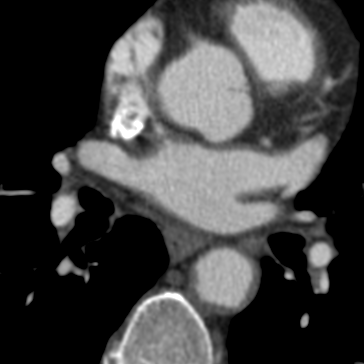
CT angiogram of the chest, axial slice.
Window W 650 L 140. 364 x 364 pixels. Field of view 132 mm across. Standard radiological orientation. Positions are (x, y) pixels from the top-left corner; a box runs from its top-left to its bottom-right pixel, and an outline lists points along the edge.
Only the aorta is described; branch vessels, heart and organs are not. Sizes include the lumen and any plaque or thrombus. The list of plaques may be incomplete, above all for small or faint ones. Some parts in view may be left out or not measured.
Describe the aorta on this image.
Proximal ascending aorta: (161, 45)-(248, 140)
- finding: single lumen, without aneurysm or stenosis
- size: short axis about 30 mm (oblique cut)
- lumen: about 270 HU
Descending thoracic aorta: (190, 250)-(256, 311)
- finding: no aneurysm, dissection or stenosis
- size: about 24 mm across
- lumen: outline (218, 250) (233, 251) (250, 268) (250, 280) (236, 305) (209, 300) (198, 289) (199, 262), near 260 HU
- non-calcified plaque or thrombus: (194, 275), on the right side; outline (196, 294) (218, 305) (233, 305) (235, 309) (206, 310) (194, 298), on the right posterior side; outline (252, 278) (256, 280) (254, 294) (240, 308) (238, 304), on the left posterior side